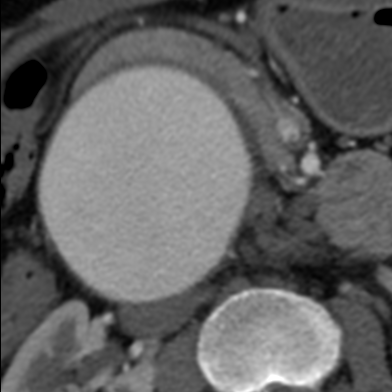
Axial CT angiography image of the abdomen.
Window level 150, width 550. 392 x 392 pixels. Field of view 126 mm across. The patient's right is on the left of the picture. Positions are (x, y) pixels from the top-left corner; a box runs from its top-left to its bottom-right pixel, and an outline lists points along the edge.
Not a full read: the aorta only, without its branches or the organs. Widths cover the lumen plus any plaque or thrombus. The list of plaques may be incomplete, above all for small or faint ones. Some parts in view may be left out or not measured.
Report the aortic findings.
[{"segment": "abdominal aorta", "location": "(40, 62)-(250, 301)", "finding": "aneurysmal dilatation", "size": "about 66 mm wide, cut at a slant", "contrast-filled lumen": "near 200 HU"}]